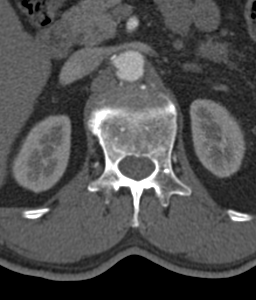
CT angiogram of the aorta, axial slice.
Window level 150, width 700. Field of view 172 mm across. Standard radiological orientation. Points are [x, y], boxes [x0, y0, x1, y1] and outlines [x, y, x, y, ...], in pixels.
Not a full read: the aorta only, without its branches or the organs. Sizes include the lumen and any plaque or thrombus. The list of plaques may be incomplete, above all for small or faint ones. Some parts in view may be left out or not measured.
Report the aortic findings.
Aorta [114, 51, 143, 80]: single lumen, without aneurysm or stenosis, about 20 mm across.